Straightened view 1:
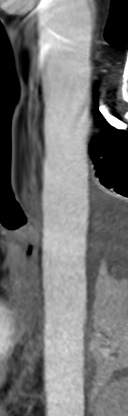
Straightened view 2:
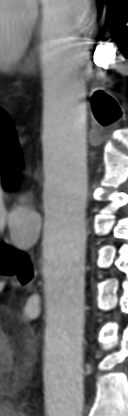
Straightened (curved planar) CT angiogram reformats of the aorta in two planes at right angles.
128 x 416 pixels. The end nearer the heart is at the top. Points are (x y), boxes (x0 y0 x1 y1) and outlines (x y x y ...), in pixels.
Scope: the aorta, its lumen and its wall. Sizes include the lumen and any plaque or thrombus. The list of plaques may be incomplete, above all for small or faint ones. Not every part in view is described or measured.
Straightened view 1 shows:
Aorta from the ascending part to the descending thoracic part (37 0 92 415): single lumen, without aneurysm or stenosis.
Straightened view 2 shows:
Aorta from the ascending part to the descending thoracic part (38 0 92 415): no aneurysm, dissection or stenosis.
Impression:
No aneurysm, dissection or stenosis here.